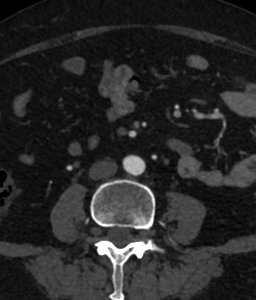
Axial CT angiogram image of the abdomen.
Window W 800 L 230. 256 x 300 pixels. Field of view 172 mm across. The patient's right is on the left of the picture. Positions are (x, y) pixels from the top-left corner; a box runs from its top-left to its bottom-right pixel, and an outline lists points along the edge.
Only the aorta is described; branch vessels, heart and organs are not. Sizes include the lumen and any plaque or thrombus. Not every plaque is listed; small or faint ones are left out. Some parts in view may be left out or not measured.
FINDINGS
Abdominal aorta (124, 156)-(144, 174): no aneurysm, dissection or stenosis, 15 x 12 mm.
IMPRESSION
No aneurysm, dissection or stenosis here.